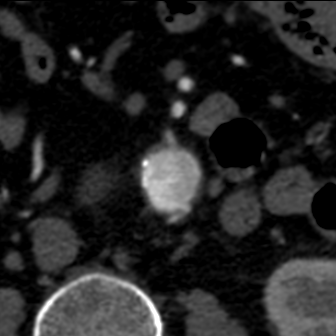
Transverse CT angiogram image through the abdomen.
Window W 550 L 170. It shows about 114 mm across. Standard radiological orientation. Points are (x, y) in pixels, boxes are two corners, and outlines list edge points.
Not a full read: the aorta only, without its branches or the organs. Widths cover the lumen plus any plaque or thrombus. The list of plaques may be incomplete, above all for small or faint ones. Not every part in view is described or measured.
Findings:
Abdominal aorta (142, 142)-(200, 212): single lumen, without aneurysm or stenosis, measuring 24 by 20 mm. Wall calcification: (145, 163), on the right anterior side.
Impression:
No aneurysm, dissection or stenosis here. Calcified plaque.